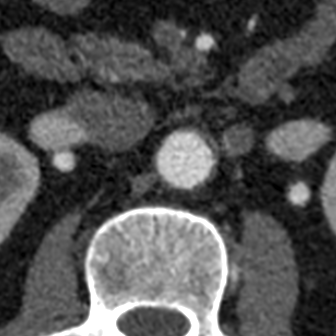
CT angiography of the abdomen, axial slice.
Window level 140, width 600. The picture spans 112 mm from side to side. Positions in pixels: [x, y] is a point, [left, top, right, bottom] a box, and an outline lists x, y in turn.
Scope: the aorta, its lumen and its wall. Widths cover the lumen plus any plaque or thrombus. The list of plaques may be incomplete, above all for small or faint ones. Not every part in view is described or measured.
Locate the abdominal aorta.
Outline [182, 129, 202, 131, 215, 142, 219, 152, 215, 173, 192, 186, 176, 186, 157, 165, 157, 156, 165, 141].
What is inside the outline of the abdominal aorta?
Contrast-filled lumen: near 300 HU. Non-calcified wall material: [210, 144], on the left anterior side.
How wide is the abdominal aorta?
21 x 19 mm.
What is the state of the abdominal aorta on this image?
Single lumen, without aneurysm or stenosis.